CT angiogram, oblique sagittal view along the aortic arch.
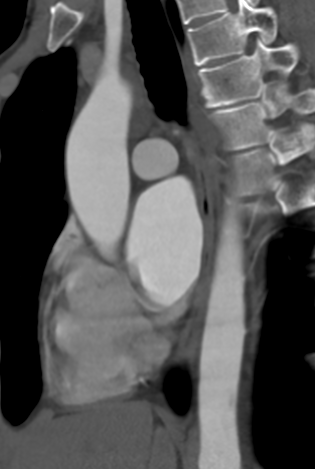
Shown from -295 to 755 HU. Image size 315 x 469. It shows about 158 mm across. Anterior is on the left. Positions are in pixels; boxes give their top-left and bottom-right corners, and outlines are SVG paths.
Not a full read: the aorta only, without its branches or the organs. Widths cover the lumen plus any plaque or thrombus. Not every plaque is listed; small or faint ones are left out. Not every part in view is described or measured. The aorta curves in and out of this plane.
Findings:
Ascending aorta outline M105 49H119V74L127 82L132 98L124 139L129 176L126 216L117 243L112 246H99L85 229L73 206L67 171V148L70 134L75 120L94 88Z: single lumen, without aneurysm or stenosis, up to about 30 mm wide on this picture.
Aorta from the descending thoracic part to the diaphragm outline M227 198L233 202L235 200V210L238 209L241 267L244 275L242 301L244 303L245 333L235 404L240 468H199L200 352L211 282L215 271V259L221 243L224 214L227 212Z: not aneurysmal, dissected or narrowed, up to about 20 mm wide on this picture.
Summary:
No aneurysm, dissection or stenosis here.